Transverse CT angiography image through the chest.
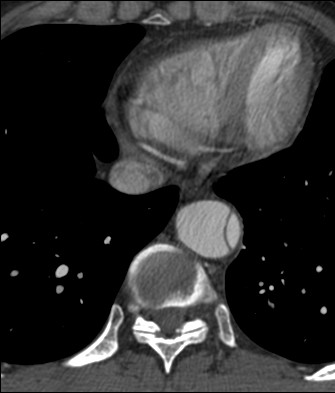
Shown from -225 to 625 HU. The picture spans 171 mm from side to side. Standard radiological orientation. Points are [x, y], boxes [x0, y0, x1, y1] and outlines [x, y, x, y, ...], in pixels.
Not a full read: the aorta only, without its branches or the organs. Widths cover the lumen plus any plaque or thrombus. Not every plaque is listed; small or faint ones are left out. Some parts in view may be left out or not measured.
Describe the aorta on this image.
Descending thoracic aorta [177, 202, 239, 256]: dissection, measuring 33 by 28 mm. True lumen: outline [231, 215, 236, 217, 239, 226, 239, 236, 232, 247, 227, 239, 227, 225], on the left side, near 350 HU. False lumen: [201, 226], near 310 HU.